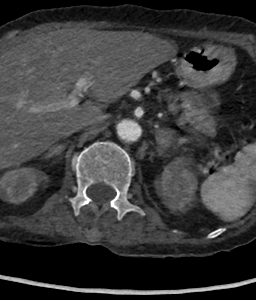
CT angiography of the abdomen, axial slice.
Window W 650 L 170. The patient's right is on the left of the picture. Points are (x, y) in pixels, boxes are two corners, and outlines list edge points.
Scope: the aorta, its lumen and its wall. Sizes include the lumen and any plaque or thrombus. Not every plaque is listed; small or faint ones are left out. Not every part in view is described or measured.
Aorta:
Abdominal aorta outline (123, 121) (136, 123) (139, 127) (140, 133) (136, 139) (128, 141) (119, 134) (118, 125): no aneurysm, dissection or stenosis.
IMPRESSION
No aneurysm, dissection or stenosis here.